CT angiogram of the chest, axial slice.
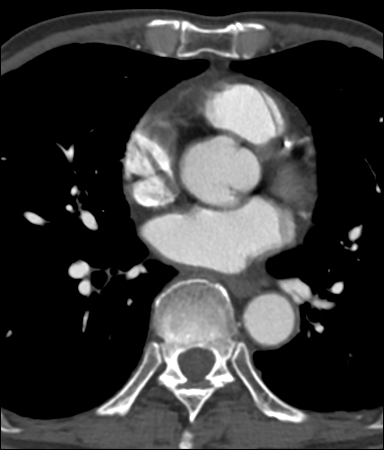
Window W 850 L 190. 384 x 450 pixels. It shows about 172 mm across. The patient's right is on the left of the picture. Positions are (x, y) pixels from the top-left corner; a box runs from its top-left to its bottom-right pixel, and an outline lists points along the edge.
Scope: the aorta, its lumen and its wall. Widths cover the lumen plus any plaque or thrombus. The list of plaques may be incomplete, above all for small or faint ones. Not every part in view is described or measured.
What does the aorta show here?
Descending thoracic aorta (243, 290)-(299, 344): single lumen, without aneurysm or stenosis, 26 x 25 mm. Patent lumen: outline (262, 296) (281, 297) (287, 302) (293, 315) (290, 332) (277, 342) (258, 341) (246, 328) (246, 312) (249, 305), about 410 HU. Non-calcified plaque or thrombus: (293, 306), on the left anterior side.